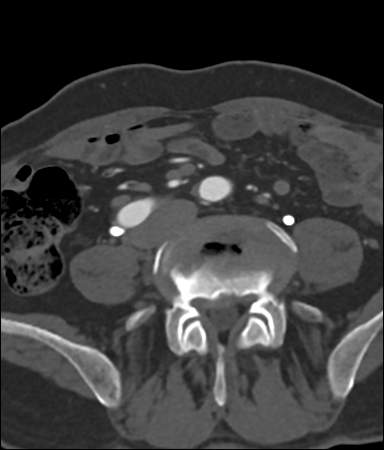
CT angiogram of the lower abdomen, axial slice.
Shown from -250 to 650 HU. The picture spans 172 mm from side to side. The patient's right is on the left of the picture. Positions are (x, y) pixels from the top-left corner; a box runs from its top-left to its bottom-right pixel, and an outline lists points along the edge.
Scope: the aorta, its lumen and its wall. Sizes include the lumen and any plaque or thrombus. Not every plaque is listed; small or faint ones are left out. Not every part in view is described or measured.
FINDINGS
Left iliac artery (214, 188): no dissection or stenosis seen.
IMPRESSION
No dissection or stenosis here.